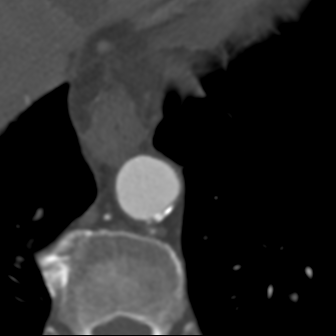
Transverse CT angiography image through the aorta.
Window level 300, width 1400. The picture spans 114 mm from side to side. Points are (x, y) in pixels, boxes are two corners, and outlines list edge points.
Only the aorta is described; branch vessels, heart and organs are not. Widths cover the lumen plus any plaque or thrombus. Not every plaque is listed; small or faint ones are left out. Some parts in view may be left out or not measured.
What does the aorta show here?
[{"segment": "aorta", "location": "(116, 155)-(180, 221)", "finding": "not aneurysmal, dissected or narrowed", "size": "diameter about 23 mm", "lumen": "about 540 HU", "calcified plaque": "(168, 210), on the left posterior side"}]